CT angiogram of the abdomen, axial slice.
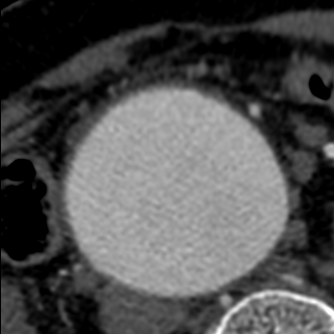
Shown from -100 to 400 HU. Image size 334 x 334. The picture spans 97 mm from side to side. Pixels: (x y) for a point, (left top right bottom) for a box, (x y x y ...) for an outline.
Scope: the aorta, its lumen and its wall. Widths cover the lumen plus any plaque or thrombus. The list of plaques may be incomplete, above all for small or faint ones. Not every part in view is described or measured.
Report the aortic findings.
Abdominal aorta (64 82 286 298): aneurysmal dilatation, measuring 65 by 63 mm. Patent lumen: about 210 HU.